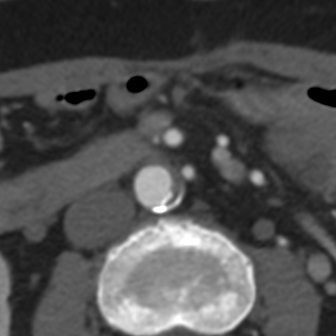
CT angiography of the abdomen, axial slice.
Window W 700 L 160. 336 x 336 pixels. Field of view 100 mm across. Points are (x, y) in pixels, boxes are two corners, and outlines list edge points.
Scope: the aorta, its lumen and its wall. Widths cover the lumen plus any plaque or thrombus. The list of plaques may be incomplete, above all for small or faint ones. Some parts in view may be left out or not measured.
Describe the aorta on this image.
Abdominal aorta (136, 166)-(180, 210): single lumen, without aneurysm or stenosis, about 14 mm across. Lumen: outline (143, 169) (164, 169) (169, 176) (167, 196) (150, 206) (139, 199) (136, 191) (136, 179), about 310 HU. Non-calcified wall material: (175, 183), on the left side, about 70 HU. Wall calcification: (161, 209), along the left posterior wall.